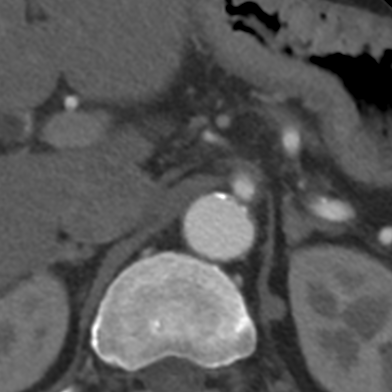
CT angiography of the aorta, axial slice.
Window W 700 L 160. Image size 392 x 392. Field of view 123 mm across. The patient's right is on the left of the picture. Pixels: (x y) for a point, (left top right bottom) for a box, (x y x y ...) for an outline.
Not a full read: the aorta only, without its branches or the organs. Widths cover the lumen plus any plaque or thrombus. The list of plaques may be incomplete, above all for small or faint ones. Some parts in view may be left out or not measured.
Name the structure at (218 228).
Contrast-filled lumen of the aorta.
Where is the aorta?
(186 192 251 257).
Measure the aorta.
About 21 mm across.
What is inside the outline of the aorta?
Contrast-filled lumen: about 280 HU. Calcified plaque: (222 196), along the anterior wall.
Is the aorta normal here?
No aneurysm, dissection or stenosis.